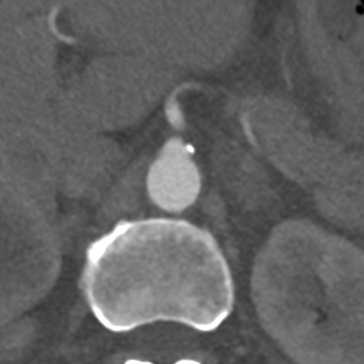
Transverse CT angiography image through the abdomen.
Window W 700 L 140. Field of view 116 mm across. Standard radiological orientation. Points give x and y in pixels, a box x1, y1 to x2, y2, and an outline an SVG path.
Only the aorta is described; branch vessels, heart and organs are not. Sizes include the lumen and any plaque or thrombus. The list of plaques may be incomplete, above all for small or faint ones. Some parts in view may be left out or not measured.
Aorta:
Abdominal aorta x1=148 y1=146 x2=199 y2=212: no aneurysm, dissection or stenosis, about 17 mm wide, cut at a slant. Patent lumen: near 280 HU. Wall calcification: (x=189, y=149), on the left anterior side.
IMPRESSION
No aneurysm, dissection or stenosis here. Atherosclerosis, with aortic wall calcification.